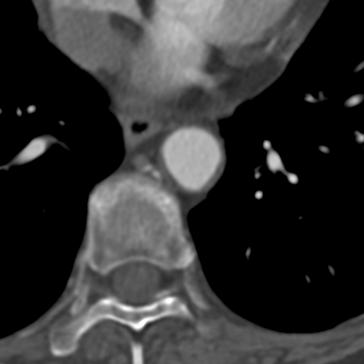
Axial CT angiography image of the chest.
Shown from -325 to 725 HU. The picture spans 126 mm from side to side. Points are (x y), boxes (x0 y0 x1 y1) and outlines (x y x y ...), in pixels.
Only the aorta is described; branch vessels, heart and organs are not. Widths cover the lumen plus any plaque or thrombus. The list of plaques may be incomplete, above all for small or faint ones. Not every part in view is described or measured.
Aorta:
Descending thoracic aorta outline (185 123 205 127 221 143 225 155 221 174 209 186 197 190 177 186 162 170 158 159 162 138 173 127): single lumen, without aneurysm or stenosis, 24 x 22 mm. Contrast-filled lumen: outline (192 128 211 135 217 141 221 155 213 174 197 190 177 182 165 166 162 153 164 142 175 131), near 400 HU.
Impression:
No aneurysm, dissection or stenosis here.